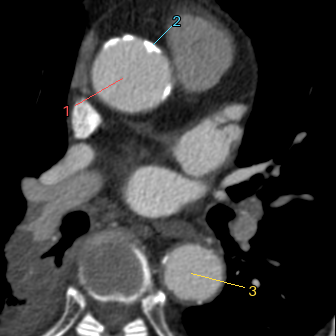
CT angiography of the chest, axial slice.
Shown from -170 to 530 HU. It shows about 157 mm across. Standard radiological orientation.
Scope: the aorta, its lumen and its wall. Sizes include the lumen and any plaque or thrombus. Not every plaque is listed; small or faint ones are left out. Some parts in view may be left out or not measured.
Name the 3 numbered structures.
1. Lumen of the proximal ascending aorta.
2. Calcified plaque in the proximal ascending aorta.
3. Lumen of the descending thoracic aorta.
Borderline calibre of the proximal ascending aorta. Atherosclerosis, with calcified and non-calcified wall material.